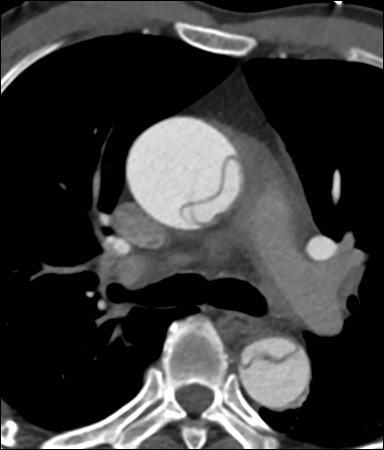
Transverse CT angiography image through the chest.
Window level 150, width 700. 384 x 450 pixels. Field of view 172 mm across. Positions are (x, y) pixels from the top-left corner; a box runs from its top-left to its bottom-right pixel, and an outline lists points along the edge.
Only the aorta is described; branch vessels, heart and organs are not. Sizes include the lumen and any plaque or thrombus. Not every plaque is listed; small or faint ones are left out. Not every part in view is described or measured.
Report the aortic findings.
Ascending aorta outline (173, 117) (199, 119) (221, 132) (236, 150) (242, 173) (242, 189) (230, 206) (199, 228) (175, 228) (156, 221) (137, 202) (126, 177) (126, 164) (134, 142) (147, 129): dissection, about 50 mm across. True lumen: (206, 210), on the left posterior side. False lumen: outline (173, 117) (192, 117) (211, 125) (228, 139) (236, 150) (236, 156) (215, 191) (197, 203) (179, 207) (173, 216) (173, 226) (170, 226) (156, 221) (137, 202) (129, 188) (126, 164) (134, 142) (147, 129), about 380 HU.
Descending aorta outline (267, 338) (288, 339) (303, 349) (308, 360) (308, 383) (285, 407) (261, 404) (248, 394) (240, 378) (242, 352) (255, 341): dissection, with two lumens, about 31 mm across. True lumen: (277, 348), on the anterior side. False lumen: outline (299, 348) (303, 349) (308, 360) (308, 383) (289, 405) (269, 407) (248, 394) (240, 378) (240, 369) (246, 369) (257, 362) (281, 363), along the posterior wall, about 300 HU.
The ascending aorta is involved: Stanford type A.